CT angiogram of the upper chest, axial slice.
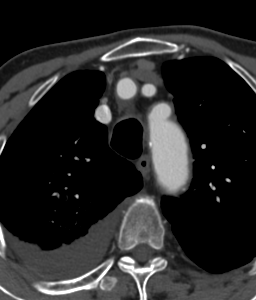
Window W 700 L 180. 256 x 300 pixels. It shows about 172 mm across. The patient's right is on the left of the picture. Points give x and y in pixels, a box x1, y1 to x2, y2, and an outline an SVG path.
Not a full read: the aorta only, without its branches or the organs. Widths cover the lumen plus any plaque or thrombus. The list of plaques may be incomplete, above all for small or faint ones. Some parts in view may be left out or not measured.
Aorta:
Aortic arch outline M159 106H166L169 109L168 118L180 130L188 149L190 176L187 187L183 191L173 194H165L159 189L153 173L149 115L154 108Z: single lumen, without aneurysm or stenosis, cut lengthwise, about 25 mm wide. Non-calcified plaque or thrombus: (x=164, y=190). Calcified plaque: (x=151, y=144).
Summary:
No aneurysm, dissection or stenosis here. Atherosclerosis, with calcified plaque and non-calcified plaque or thrombus.